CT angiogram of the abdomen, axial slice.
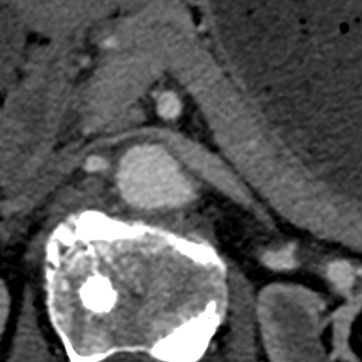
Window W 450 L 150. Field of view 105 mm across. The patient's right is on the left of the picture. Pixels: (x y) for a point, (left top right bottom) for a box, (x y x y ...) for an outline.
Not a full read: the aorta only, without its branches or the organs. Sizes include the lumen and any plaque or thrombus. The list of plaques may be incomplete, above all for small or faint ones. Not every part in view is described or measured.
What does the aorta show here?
[{"segment": "abdominal aorta", "location": "outline (136 145 160 145 177 162 183 175 183 190 174 206 139 208 122 196 118 187 120 159)", "finding": "single lumen, without aneurysm or stenosis", "size": "about 19 mm across"}]